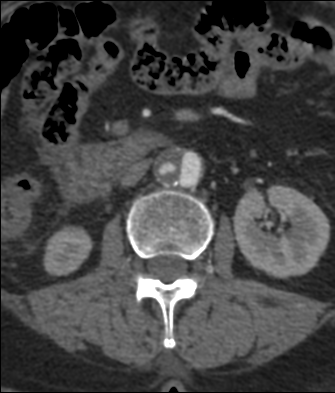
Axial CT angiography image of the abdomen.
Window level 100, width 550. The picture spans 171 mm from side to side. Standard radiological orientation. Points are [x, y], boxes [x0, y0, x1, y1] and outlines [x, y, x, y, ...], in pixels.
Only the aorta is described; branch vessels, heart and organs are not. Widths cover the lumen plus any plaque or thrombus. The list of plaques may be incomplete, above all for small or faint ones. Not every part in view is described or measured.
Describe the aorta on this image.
Abdominal aorta outline [168, 149, 192, 152, 199, 158, 199, 176, 193, 186, 168, 186, 157, 178, 155, 162, 157, 157]: dissected, with a true and a false lumen, measuring 24 by 19 mm. True lumen: outline [186, 152, 192, 152, 199, 158, 199, 176, 193, 186, 182, 186, 179, 183, 182, 159], along the left wall. False lumen: [167, 168], on the right side, about 190 HU. Non-calcified wall material: [174, 156], on the anterior side, about 30 HU.